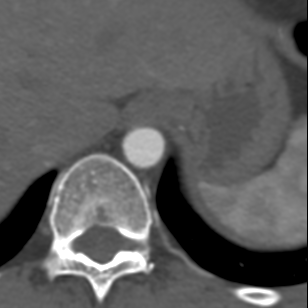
Transverse CT angiography image through the aorta.
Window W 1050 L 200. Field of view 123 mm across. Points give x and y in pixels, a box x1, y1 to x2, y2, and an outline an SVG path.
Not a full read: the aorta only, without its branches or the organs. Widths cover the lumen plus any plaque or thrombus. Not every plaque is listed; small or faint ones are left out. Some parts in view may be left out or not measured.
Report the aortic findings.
Aorta x1=123 y1=128 x2=163 y2=166: unremarkable, 16 x 16 mm.